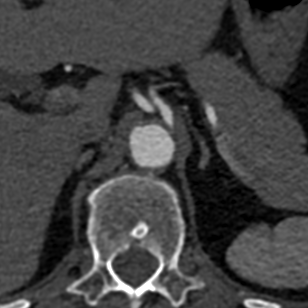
Transverse CT angiogram image through the abdomen.
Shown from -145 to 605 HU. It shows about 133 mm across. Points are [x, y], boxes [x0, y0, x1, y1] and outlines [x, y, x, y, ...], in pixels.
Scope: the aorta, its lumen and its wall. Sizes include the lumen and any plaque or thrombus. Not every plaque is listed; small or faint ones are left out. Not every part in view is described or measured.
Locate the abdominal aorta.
[130, 125, 173, 166].
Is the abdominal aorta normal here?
No aneurysm, dissection or stenosis.
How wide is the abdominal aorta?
Measuring 20 by 18 mm.
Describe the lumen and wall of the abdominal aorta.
Contrast-filled lumen: near 340 HU.